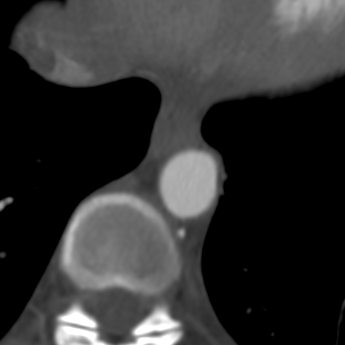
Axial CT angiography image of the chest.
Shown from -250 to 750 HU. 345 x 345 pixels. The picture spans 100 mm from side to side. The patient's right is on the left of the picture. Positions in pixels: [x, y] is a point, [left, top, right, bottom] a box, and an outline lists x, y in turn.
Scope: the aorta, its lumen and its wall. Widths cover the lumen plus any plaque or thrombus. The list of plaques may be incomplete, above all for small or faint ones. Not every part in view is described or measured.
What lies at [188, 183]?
Lumen of the descending aorta.
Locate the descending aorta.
[159, 151, 216, 217].
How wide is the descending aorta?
Measuring 20 by 17 mm.
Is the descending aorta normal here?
Normal.
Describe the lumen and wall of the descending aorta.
Lumen: near 420 HU.